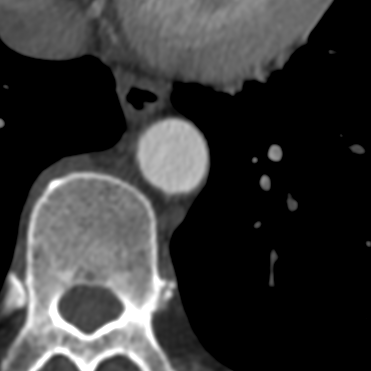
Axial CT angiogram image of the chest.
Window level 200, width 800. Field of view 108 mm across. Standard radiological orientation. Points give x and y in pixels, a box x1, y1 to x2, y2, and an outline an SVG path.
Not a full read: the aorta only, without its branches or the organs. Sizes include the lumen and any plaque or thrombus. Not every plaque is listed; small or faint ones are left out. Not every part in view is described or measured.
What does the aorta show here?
Descending aorta: x1=138 y1=121 x2=206 y2=191
- finding: no aneurysm, dissection or stenosis
- size: diameter about 21 mm
- lumen: near 350 HU